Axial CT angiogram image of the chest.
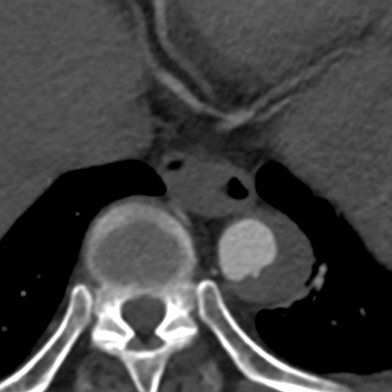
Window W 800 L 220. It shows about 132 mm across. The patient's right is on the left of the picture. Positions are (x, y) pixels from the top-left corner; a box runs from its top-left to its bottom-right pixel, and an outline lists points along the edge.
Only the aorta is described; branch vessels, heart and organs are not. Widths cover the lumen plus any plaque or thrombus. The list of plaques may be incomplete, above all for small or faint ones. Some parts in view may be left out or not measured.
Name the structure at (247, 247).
Contrast-filled lumen of the descending thoracic aorta.
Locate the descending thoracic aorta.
(219, 211)-(311, 301).
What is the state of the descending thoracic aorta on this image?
Non-enhancing wall thickening beside a narrowed lumen.
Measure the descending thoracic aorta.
30 x 29 mm.
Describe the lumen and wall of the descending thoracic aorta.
Contrast-filled lumen: outline (245, 219) (253, 219) (269, 229) (275, 243) (275, 255) (256, 273) (251, 271) (239, 279) (231, 279) (221, 265) (220, 242) (233, 225), along the right wall, 40% of the cross-section, about 300 HU. Wall thickening: (288, 264), on the left side, near 50 HU.